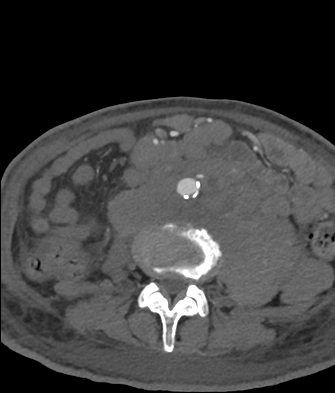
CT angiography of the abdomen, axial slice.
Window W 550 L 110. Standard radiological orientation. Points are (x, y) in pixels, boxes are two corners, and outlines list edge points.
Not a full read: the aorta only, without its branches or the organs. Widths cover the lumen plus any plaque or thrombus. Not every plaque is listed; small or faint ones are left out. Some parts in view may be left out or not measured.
FINDINGS
Abdominal aorta (178, 178)-(199, 198): single lumen, without aneurysm or stenosis. Contrast-filled lumen: outline (186, 178) (192, 179) (197, 189) (189, 194) (182, 194) (178, 191) (178, 184), near 230 HU. Wall calcification: (186, 196), along the posterior wall; (198, 184), along the left anterior wall.
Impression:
No aneurysm, dissection or stenosis here. Atherosclerosis, with aortic wall calcification.